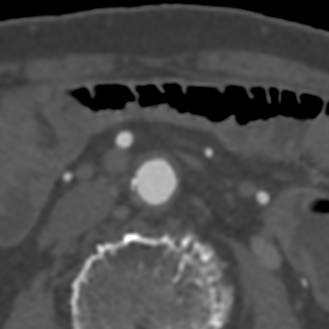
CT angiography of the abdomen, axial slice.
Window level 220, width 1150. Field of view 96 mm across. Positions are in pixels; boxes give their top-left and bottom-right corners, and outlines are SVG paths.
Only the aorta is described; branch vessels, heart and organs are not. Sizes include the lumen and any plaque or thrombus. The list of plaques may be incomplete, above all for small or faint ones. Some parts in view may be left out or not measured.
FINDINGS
Abdominal aorta x1=132 y1=159 x2=175 y2=204: single lumen, without aneurysm or stenosis, 14 x 13 mm.
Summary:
No aneurysm, dissection or stenosis here.